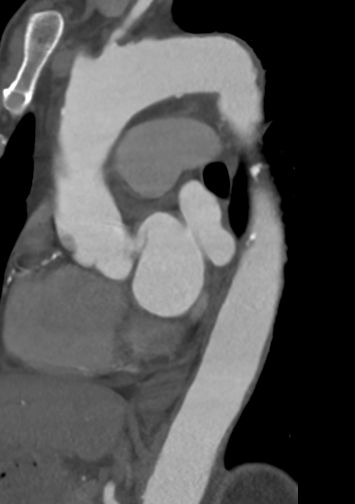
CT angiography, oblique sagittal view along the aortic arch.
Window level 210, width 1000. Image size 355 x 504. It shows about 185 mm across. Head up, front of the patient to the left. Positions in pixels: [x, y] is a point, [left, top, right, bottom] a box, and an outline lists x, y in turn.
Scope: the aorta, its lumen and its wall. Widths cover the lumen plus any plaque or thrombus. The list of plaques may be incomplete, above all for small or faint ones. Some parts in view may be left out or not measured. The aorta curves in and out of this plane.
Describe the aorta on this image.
Aorta from the ascending part to the descending thoracic part outline [218, 36, 242, 47, 254, 68, 260, 118, 248, 140, 228, 119, 220, 118, 218, 92, 162, 98, 126, 121, 100, 165, 103, 185, 120, 221, 56, 221, 58, 174, 63, 172, 59, 113, 65, 105, 72, 67, 98, 57, 111, 39, 122, 45, 146, 39]: mild dilatation in the arch, greatest width here about 37 mm.
Aorta from the descending thoracic part to the diaphragm outline [256, 191, 271, 202, 281, 243, 279, 287, 251, 389, 216, 448, 199, 502, 143, 503, 148, 480, 201, 366, 248, 248]: no aneurysm, dissection or stenosis, greatest width here about 28 mm. Wall calcification: [253, 236].